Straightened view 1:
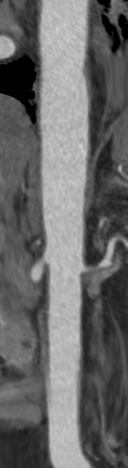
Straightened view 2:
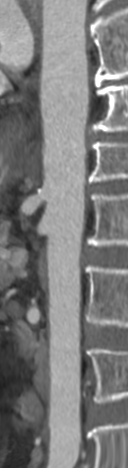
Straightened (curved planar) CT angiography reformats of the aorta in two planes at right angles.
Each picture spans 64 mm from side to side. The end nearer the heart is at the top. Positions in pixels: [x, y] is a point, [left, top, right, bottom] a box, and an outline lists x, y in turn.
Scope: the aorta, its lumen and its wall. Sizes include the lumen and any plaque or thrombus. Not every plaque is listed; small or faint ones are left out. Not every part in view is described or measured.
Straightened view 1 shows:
[{"segment": "aorta from the descending thoracic part to the abdominal part", "location": "[40, 0, 88, 467]", "finding": "single lumen, without aneurysm or stenosis", "size": "greatest width here about 23 mm"}]
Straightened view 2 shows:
[{"segment": "aorta from the descending thoracic part to the abdominal part", "location": "[40, 0, 91, 467]", "finding": "single lumen, without aneurysm or stenosis", "size": "greatest width here about 23 mm"}]
Summary:
No aneurysm, dissection or stenosis here.